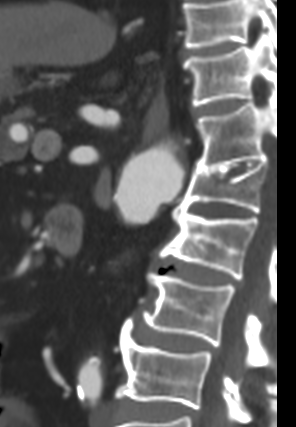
Sagittal CT angiography reformat of the abdominal aorta.
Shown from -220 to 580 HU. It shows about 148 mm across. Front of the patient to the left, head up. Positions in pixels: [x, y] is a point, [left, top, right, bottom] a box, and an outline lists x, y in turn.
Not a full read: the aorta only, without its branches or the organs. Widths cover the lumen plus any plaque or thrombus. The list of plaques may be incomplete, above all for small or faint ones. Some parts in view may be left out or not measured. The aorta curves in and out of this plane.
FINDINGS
Abdominal aorta outline [156, 136, 174, 136, 179, 140, 177, 142, 181, 144, 181, 149, 184, 151, 187, 166, 182, 186, 176, 197, 170, 203, 166, 203, 162, 210, 146, 223, 126, 222, 116, 214, 112, 198, 119, 183, 120, 165, 125, 164, 136, 149, 146, 146]: wider than usual, up to about 29 mm wide on this picture. Non-calcified wall material: outline [156, 136, 165, 138, 174, 136, 178, 139, 177, 142, 184, 151, 186, 169, 169, 142, 160, 142, 158, 145, 152, 145, 137, 153, 137, 149, 146, 146], about 70 HU.
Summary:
Mild dilatation of the abdominal aorta. Atherosclerosis, with non-calcified plaque or thrombus.